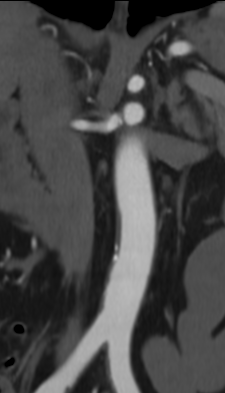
Coronal CT angiogram reformat of the abdominal aorta.
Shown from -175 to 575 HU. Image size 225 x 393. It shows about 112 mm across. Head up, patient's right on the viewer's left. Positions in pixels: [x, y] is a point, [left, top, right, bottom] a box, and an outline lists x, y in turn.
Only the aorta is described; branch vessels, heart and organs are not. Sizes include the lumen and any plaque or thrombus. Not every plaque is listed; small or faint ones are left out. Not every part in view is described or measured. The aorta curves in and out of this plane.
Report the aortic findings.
Abdominal aorta outline [127, 140, 137, 140, 140, 143, 149, 175, 154, 212, 154, 239, 150, 267, 134, 315, 129, 342, 81, 342, 95, 324, 104, 307, 104, 293, 108, 284, 106, 277, 110, 273, 108, 266, 114, 253, 116, 216, 121, 214, 116, 191, 116, 163, 119, 150]: no aneurysm, dissection or stenosis, up to about 20 mm wide on this picture. Non-calcified wall material: outline [117, 215, 121, 216, 121, 238, 118, 244, 115, 243], near 40 HU.